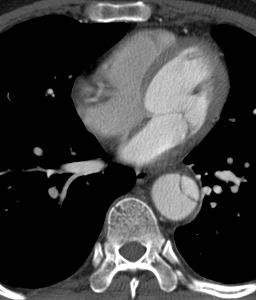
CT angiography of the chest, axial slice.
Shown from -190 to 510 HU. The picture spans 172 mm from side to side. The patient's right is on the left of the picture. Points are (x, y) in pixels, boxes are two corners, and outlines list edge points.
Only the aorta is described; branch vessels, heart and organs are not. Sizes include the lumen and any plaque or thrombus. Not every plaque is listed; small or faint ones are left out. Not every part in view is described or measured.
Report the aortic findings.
Descending aorta (153, 174)-(198, 219): dissection, about 31 mm across. True lumen: (189, 187), on the left anterior side, about 340 HU. False lumen: (170, 200), about 300 HU.